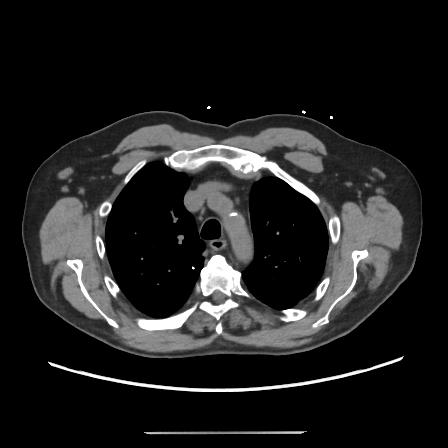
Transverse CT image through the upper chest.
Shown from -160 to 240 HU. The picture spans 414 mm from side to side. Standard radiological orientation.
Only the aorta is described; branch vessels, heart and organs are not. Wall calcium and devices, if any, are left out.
In view: aortic arch.
Summary:
This is an unenhanced scan. The aortic blood measures about 50 HU. No significant aortic disease.